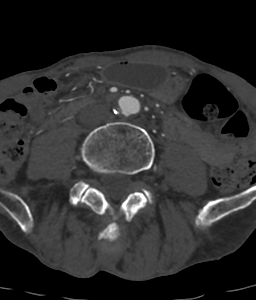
Transverse CT angiography image through the abdomen.
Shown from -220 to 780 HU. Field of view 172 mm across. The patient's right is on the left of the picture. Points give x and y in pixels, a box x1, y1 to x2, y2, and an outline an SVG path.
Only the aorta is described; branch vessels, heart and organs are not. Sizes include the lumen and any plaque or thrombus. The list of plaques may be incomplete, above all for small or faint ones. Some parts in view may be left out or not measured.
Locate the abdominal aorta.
x1=113 y1=96 x2=138 y2=116.
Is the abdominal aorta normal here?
Single lumen, without aneurysm or stenosis.
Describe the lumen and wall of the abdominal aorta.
Lumen: outline M123 96H130L138 102V110L136 112L126 115L121 111L118 101Z. Calcified plaque: (x=115, y=111), along the right posterior wall.
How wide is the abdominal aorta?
Short axis about 14 mm (oblique cut).